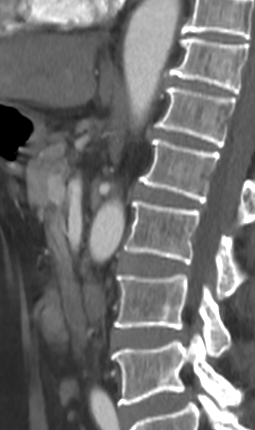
CT angiogram of the abdomen, sagittal view.
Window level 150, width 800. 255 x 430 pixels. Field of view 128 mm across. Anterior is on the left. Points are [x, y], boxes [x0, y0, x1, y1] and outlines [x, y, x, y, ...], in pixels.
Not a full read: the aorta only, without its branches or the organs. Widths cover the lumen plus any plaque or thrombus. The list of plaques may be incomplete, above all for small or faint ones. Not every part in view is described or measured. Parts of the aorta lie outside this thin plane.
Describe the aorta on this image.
Aorta from the descending thoracic part to the abdominal part [125, 0, 177, 112]: single lumen, without aneurysm or stenosis, up to about 22 mm wide on this picture. Non-calcified plaque or thrombus: [157, 92].
Abdominal aorta [90, 204, 123, 258]: not aneurysmal, dissected or narrowed, up to about 14 mm wide on this picture.